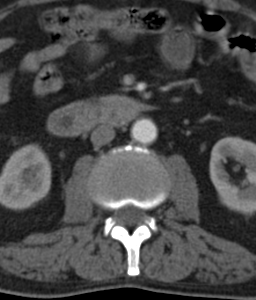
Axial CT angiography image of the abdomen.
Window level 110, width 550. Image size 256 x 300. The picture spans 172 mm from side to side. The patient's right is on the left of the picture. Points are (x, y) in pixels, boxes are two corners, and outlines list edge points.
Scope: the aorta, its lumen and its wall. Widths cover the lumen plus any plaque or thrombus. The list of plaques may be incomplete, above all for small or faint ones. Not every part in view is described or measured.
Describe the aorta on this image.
Abdominal aorta (133, 119)-(155, 143): no aneurysm, dissection or stenosis, 16 x 15 mm. Contrast-filled lumen: about 240 HU.